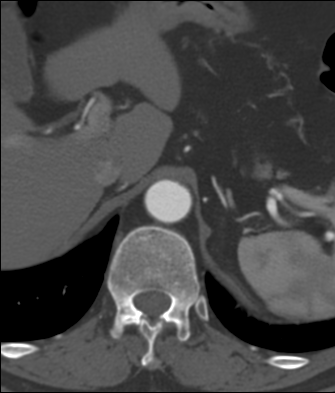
Axial CT angiography image of the aorta.
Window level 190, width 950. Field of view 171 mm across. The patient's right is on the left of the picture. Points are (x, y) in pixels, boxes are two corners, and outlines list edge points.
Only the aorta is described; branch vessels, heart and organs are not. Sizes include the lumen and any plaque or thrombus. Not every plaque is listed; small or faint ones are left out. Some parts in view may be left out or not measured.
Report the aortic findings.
[{"segment": "aorta", "location": "(145, 179)-(190, 222)", "finding": "not aneurysmal, dissected or narrowed", "size": "measuring 24 by 22 mm", "contrast-filled lumen": "about 420 HU"}]